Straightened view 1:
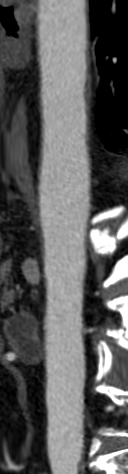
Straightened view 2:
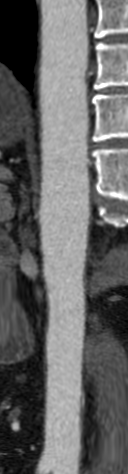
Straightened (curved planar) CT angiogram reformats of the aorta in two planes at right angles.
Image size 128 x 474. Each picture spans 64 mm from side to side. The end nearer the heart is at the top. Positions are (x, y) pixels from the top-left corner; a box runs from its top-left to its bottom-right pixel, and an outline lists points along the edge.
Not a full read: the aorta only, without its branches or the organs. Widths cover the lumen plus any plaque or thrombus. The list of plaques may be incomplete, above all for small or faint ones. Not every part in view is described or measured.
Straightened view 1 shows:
Aorta from the descending thoracic part to the abdominal part (39, 0)-(90, 473): no aneurysm, dissection or stenosis, up to about 23 mm wide on this picture. Non-calcified wall material: (86, 90).
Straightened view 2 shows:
Aorta from the descending thoracic part to the abdominal part (39, 0)-(88, 473): single lumen, without aneurysm or stenosis, up to about 24 mm wide on this picture.
IMPRESSION
No aneurysm, dissection or stenosis here. Atherosclerosis, with non-calcified plaque or thrombus.